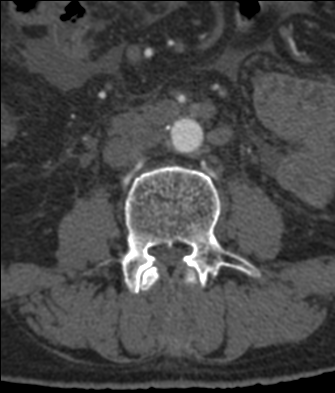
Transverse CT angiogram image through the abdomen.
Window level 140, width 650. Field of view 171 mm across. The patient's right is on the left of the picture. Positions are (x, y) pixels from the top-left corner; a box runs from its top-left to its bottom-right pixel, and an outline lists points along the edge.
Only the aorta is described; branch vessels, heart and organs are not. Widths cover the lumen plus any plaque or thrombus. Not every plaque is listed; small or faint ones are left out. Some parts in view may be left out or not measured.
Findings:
Abdominal aorta (168, 118)-(202, 152): single lumen, without aneurysm or stenosis, measuring 19 by 18 mm.
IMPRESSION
No aneurysm, dissection or stenosis here.